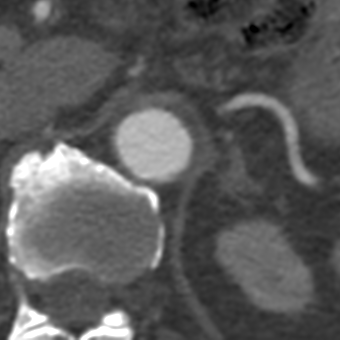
CT angiogram of the aorta, axial slice.
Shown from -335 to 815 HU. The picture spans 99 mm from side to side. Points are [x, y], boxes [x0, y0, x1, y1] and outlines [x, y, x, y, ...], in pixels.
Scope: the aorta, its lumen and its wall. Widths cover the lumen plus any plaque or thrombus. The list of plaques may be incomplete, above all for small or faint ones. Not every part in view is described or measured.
Aorta:
Aorta outline [143, 108, 161, 108, 170, 113, 191, 138, 189, 162, 168, 181, 133, 179, 114, 146, 117, 127]: single lumen, without aneurysm or stenosis, diameter about 22 mm.
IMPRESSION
No aneurysm, dissection or stenosis here.